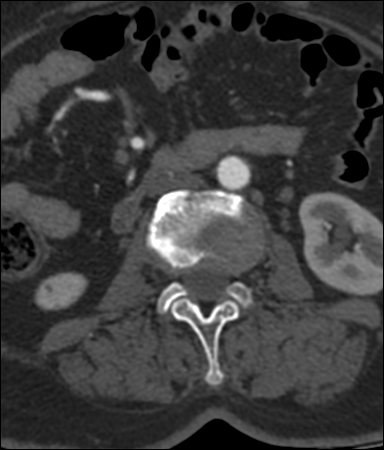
Axial CT angiography image of the abdomen.
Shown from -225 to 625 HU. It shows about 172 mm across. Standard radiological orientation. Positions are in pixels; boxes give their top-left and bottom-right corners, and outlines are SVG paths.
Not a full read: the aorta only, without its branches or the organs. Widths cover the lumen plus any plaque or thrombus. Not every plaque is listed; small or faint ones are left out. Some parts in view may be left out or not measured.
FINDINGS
Abdominal aorta x1=219 y1=158 x2=248 y2=188: not aneurysmal, dissected or narrowed, 14 x 13 mm.
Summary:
No aneurysm, dissection or stenosis here.